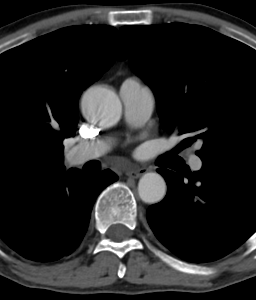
CT angiogram of the chest, axial slice.
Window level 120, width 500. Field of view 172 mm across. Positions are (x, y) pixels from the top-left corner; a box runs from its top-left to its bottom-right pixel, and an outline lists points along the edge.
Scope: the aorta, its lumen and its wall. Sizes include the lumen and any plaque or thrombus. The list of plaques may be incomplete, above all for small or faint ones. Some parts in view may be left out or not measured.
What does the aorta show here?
Ascending aorta: (82, 86)-(121, 128)
- finding: not aneurysmal, dissected or narrowed
- size: measuring 30 by 26 mm
- contrast-filled lumen: about 200 HU
Descending aorta: (138, 173)-(164, 202)
- finding: single lumen, without aneurysm or stenosis
- size: measuring 21 by 18 mm